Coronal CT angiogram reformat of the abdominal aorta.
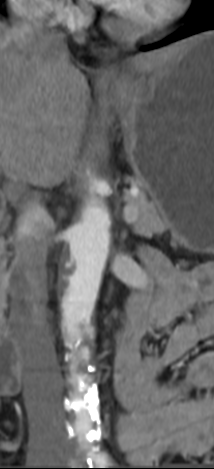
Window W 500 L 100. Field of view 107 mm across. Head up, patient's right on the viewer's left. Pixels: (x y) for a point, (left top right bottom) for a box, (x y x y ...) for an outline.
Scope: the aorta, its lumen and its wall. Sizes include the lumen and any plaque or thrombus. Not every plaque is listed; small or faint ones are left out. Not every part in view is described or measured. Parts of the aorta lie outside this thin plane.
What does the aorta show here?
Abdominal aorta outline (89 179 102 179 111 192 101 197 111 225 95 322 91 333 82 334 94 336 98 350 91 380 103 455 118 465 100 467 84 466 86 451 67 432 65 399 74 386 65 373 67 336 58 310 64 236 92 195): single lumen, without aneurysm or stenosis, up to about 22 mm wide on this picture. Patent lumen: (82 425); (89 243). Non-calcified wall material: (63 275); (72 417); (82 366). Wall calcification: (70 430); (74 406); (89 461); (90 368); (93 434).